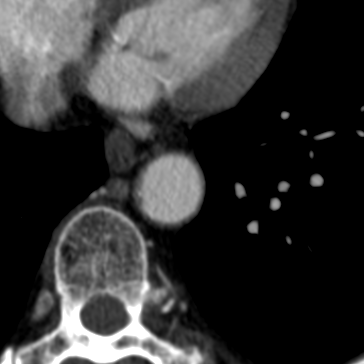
Axial CT angiography image of the chest.
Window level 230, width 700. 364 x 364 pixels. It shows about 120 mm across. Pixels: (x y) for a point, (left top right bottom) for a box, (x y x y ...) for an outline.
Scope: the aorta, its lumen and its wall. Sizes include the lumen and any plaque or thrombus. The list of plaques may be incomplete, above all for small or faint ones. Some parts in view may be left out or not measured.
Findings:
Descending aorta (132 156 200 228): no aneurysm, dissection or stenosis, measuring 24 by 22 mm.
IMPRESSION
No aneurysm, dissection or stenosis here.